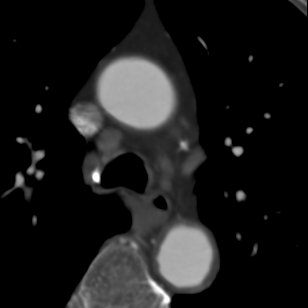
Axial CT angiography image of the chest.
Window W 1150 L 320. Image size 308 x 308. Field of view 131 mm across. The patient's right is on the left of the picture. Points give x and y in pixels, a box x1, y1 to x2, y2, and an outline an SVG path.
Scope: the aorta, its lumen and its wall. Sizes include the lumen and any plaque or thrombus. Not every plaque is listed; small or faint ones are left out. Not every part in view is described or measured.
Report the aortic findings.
Ascending aorta: outline M121 58L146 59L156 64L169 79L175 94V105L170 116L159 126L151 129L129 126L108 113L99 102V76L113 61Z
- finding: not aneurysmal, dissected or narrowed
- size: short axis about 29 mm (oblique cut)
- lumen: about 510 HU
Descending thoracic aorta: outline M175 221H190L200 226L216 250V275L203 288H178L159 271L157 254L165 237V228Z
- finding: single lumen, without aneurysm or stenosis
- size: about 25 mm wide, cut at a slant
- lumen: about 510 HU
- non-calcified plaque or thrombus: (x=212, y=274), on the left posterior side, near 30 HU